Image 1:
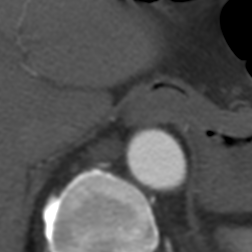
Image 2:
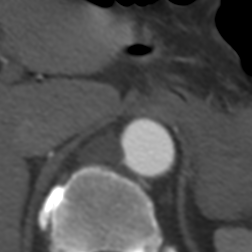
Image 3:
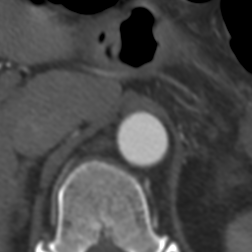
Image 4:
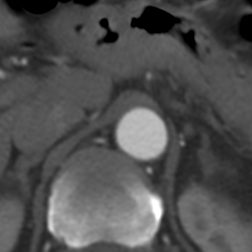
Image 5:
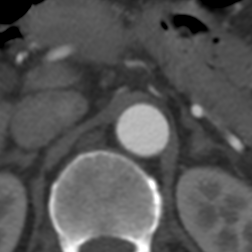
Axial CT angiography series of the aorta from top to bottom.
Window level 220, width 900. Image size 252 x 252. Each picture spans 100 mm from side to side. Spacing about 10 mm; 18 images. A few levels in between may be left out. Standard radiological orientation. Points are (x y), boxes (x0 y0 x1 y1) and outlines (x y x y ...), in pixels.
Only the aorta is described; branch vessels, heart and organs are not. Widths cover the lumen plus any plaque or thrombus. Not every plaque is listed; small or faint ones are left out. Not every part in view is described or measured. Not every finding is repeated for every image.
Image 2. Aorta (122 119 173 176): no aneurysm, dissection or stenosis, 24 x 20 mm.
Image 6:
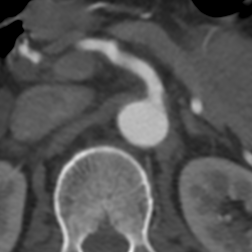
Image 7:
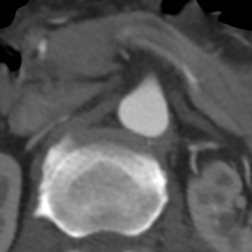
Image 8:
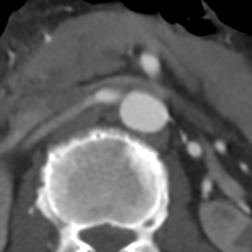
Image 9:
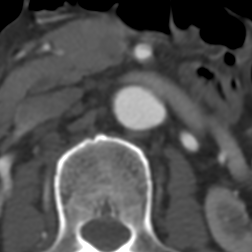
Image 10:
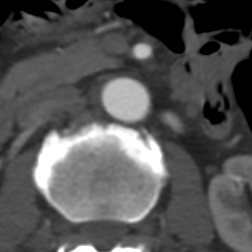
Image 6. Abdominal aorta (118 97 168 145): no aneurysm, dissection or stenosis, diameter about 20 mm.
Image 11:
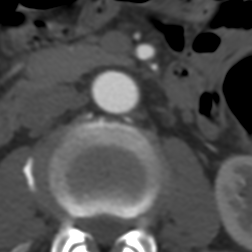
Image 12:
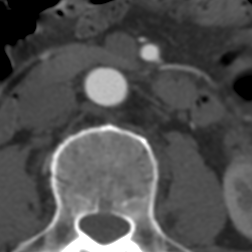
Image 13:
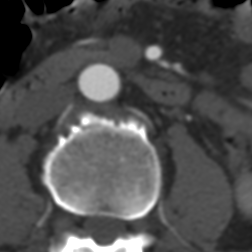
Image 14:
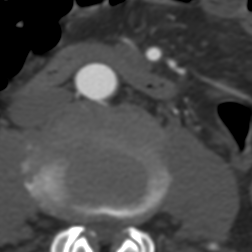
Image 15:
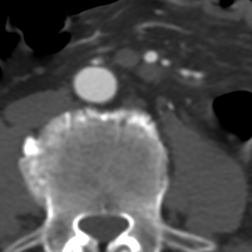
Image 13. Abdominal aorta (80 64 119 100): no aneurysm, dissection or stenosis, measuring 16 by 15 mm.
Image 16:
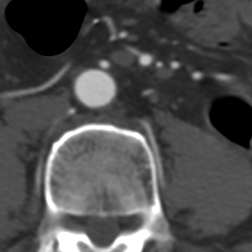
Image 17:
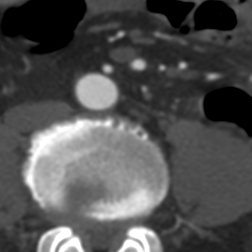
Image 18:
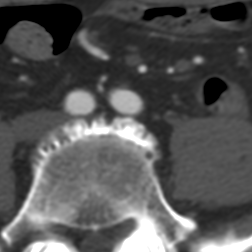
Image 16. Abdominal aorta (75 70 114 106): single lumen, without aneurysm or stenosis, measuring 16 by 15 mm.
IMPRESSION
No aneurysm, dissection or stenosis on these images.